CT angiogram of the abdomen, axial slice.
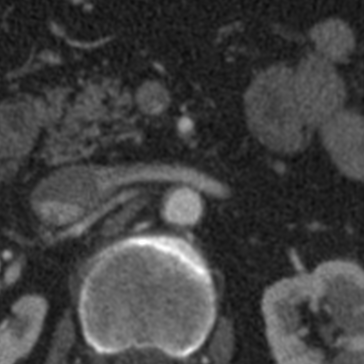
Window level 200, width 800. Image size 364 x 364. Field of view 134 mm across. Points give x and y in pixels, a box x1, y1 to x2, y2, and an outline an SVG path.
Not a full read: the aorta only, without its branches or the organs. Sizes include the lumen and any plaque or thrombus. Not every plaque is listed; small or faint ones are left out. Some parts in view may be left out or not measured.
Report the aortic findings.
Abdominal aorta x1=164 y1=188 x2=201 y2=223: no aneurysm, dissection or stenosis, diameter about 14 mm.